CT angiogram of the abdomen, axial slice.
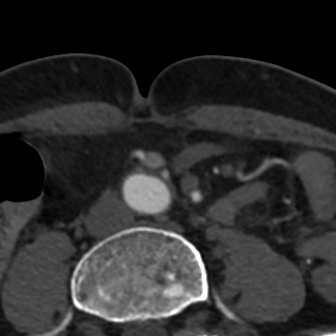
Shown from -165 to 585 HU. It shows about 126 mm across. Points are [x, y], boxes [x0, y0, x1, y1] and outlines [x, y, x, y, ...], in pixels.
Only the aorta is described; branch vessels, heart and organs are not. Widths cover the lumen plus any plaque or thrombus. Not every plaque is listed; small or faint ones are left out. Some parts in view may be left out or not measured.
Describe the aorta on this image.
Abdominal aorta: outline [132, 175, 158, 179, 167, 188, 168, 203, 157, 212, 143, 212, 130, 206, 125, 199, 125, 181]
- finding: not aneurysmal, dissected or narrowed
- size: about 14 mm wide, cut at a slant